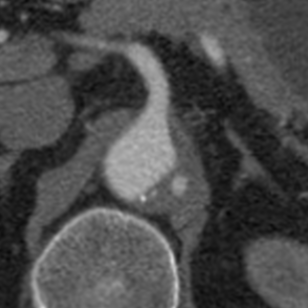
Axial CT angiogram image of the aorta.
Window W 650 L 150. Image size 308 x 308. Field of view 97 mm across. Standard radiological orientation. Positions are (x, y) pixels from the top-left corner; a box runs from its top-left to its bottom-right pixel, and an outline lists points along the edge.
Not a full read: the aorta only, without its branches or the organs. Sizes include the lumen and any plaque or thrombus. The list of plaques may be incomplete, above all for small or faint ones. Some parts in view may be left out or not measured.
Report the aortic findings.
Aorta (106, 126)-(187, 210): dissection, with two lumens, diameter about 26 mm. True lumen: outline (132, 126) (164, 131) (170, 137) (175, 160) (151, 187) (142, 187) (128, 198) (112, 186) (106, 174) (106, 158) (110, 148), on the right anterior side, near 240 HU. False lumen: (179, 183), on the left posterior side, near 200 HU. Non-calcified plaque or thrombus: outline (177, 152) (185, 158) (187, 176) (172, 180) (175, 199) (153, 210) (133, 206) (135, 199) (144, 201) (160, 191) (156, 183) (173, 168), on the left posterior side.